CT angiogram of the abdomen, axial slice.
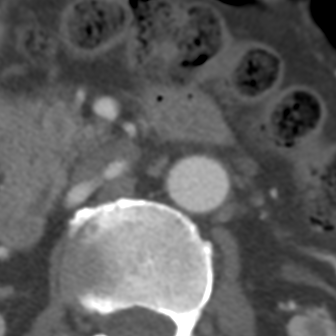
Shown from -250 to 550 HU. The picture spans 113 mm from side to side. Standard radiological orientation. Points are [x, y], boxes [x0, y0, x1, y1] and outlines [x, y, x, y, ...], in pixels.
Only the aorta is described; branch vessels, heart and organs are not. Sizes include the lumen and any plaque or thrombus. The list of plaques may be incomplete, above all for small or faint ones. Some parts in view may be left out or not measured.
Findings:
Abdominal aorta outline [194, 156, 217, 162, 227, 176, 225, 198, 206, 211, 188, 211, 168, 189, 170, 172, 182, 160]: single lumen, without aneurysm or stenosis, measuring 20 by 19 mm. Patent lumen: near 290 HU.
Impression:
No aneurysm, dissection or stenosis here.